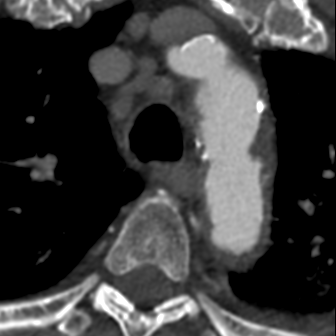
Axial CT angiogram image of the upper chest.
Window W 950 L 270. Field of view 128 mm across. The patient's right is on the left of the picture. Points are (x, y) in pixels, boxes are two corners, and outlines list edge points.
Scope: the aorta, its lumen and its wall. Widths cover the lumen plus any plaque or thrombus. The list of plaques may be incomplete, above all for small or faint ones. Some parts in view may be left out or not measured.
FINDINGS
Aortic arch (175, 32)-(274, 267): no aneurysm, dissection or stenosis, seen along its length, about 30 mm in width. Lumen: (234, 172), about 450 HU. Non-calcified plaque or thrombus: outline (195, 80) (198, 85) (192, 99) (201, 117) (196, 138) (193, 139) (190, 133) (189, 100) (190, 88); outline (204, 210) (212, 225) (210, 240) (219, 249) (234, 254) (249, 251) (257, 243) (261, 225) (264, 224) (267, 237) (260, 256) (246, 267) (217, 264) (203, 246) (201, 218); outline (259, 121) (267, 125) (274, 160) (274, 179) (270, 190) (272, 197) (267, 214) (263, 212) (262, 190) (267, 187) (269, 175) (264, 171) (264, 163) (268, 160) (265, 157) (253, 158) (249, 152). Calcified plaque: (209, 37); (260, 107).
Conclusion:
No aneurysm, dissection or stenosis here. Atherosclerosis, with calcified and non-calcified wall material.